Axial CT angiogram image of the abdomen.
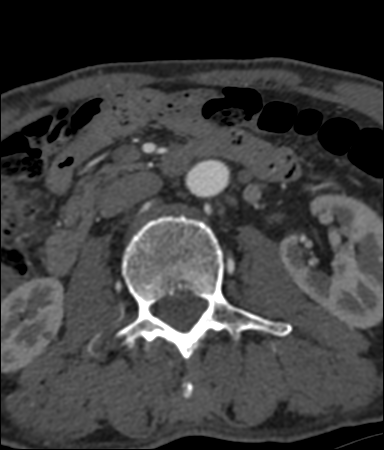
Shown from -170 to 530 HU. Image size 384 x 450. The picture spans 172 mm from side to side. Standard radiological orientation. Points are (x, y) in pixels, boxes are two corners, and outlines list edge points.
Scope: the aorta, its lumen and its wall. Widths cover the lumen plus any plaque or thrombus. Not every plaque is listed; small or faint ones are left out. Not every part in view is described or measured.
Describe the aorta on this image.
Abdominal aorta outline (203, 162) (219, 162) (227, 171) (225, 185) (213, 194) (197, 194) (188, 185) (189, 173): not aneurysmal, dissected or narrowed, measuring 18 by 15 mm. Patent lumen: near 300 HU.